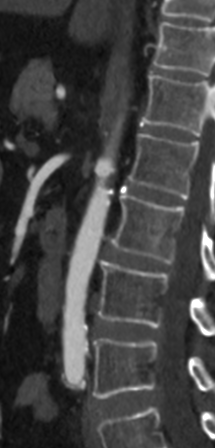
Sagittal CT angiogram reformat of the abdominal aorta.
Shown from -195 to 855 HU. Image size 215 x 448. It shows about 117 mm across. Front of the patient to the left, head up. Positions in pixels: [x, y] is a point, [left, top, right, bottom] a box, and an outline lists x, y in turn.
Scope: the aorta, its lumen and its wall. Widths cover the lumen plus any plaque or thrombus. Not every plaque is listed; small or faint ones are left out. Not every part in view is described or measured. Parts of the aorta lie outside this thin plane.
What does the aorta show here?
Abdominal aorta outline [102, 157, 111, 158, 117, 176, 87, 281, 84, 323, 89, 353, 85, 355, 82, 378, 86, 387, 81, 396, 76, 396, 70, 394, 73, 390, 64, 380, 64, 306, 59, 298, 66, 295, 67, 266, 98, 180, 94, 167]: single lumen, without aneurysm or stenosis, cut off-center by this plane. Non-calcified plaque or thrombus: [62, 301]; [109, 182]. Calcified plaque: [85, 327]; [110, 192].